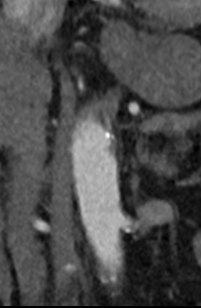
Coronal CT angiography reformat of the abdominal aorta.
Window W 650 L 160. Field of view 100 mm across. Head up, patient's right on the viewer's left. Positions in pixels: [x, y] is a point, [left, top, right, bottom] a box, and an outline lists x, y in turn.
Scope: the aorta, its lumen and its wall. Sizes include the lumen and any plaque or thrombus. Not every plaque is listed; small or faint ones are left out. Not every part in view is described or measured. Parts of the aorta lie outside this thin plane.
Findings:
Abdominal aorta outline [82, 122, 95, 122, 111, 136, 107, 149, 116, 163, 117, 206, 119, 209, 117, 247, 120, 253, 118, 261, 124, 263, 116, 266, 104, 264, 98, 256, 82, 218, 72, 151, 74, 135, 79, 131]: not aneurysmal, dissected or narrowed, greatest width here about 21 mm. Calcified plaque: [107, 135].
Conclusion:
No aneurysm, dissection or stenosis here. Atherosclerosis, with calcified plaque.